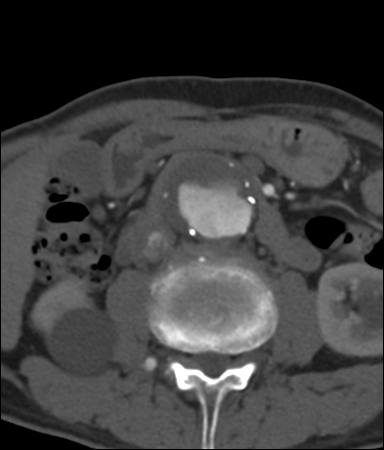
Transverse CT angiography image through the abdomen.
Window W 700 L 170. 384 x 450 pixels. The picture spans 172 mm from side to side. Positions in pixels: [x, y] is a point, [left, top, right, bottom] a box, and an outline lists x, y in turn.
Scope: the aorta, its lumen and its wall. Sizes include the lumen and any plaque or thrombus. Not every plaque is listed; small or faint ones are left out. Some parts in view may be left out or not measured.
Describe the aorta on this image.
Abdominal aorta: [164, 161, 255, 236]
- finding: aneurysmal
- size: measuring 42 by 34 mm
- patent lumen: [217, 213], along the left posterior wall, near 260 HU
- non-calcified plaque or thrombus: outline [189, 161, 220, 161, 230, 165, 245, 180, 251, 197, 243, 200, 232, 190, 213, 191, 198, 186, 182, 185, 179, 188, 179, 209, 188, 221, 188, 233, 183, 233, 171, 222, 167, 214, 164, 186, 168, 176, 179, 165], along the right anterior wall
- calcified plaque: [192, 232], on the right posterior side; [251, 199], on the left side